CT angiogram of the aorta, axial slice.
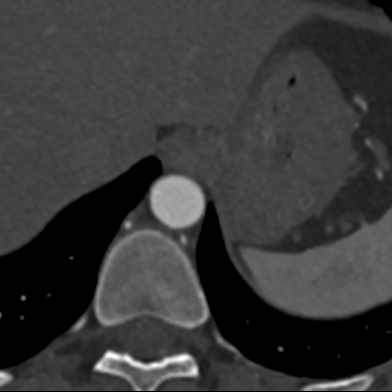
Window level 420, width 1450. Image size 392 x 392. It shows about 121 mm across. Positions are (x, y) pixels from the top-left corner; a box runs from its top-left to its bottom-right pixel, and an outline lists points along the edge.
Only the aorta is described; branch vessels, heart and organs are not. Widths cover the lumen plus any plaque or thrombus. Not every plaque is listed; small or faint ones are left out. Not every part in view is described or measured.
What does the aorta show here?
[{"segment": "aorta", "location": "(151, 176)-(204, 227)", "finding": "unremarkable", "size": "17 x 16 mm"}]